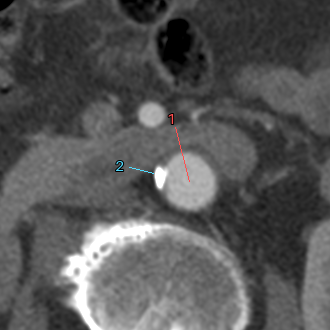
Transverse CT angiography image through the abdomen.
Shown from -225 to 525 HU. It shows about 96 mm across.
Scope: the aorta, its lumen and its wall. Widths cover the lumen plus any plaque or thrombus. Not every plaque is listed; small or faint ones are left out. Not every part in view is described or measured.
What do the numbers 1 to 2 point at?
1. Contrast-filled lumen of the abdominal aorta.
2. Wall calcification in the abdominal aorta.
No aneurysm, dissection or stenosis here. Atherosclerosis, with calcified plaque.